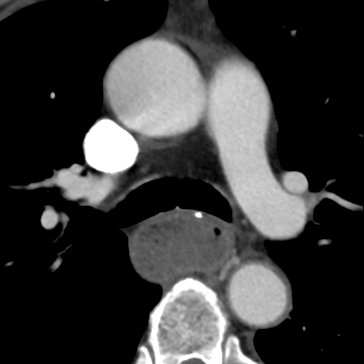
Transverse CT angiography image through the chest.
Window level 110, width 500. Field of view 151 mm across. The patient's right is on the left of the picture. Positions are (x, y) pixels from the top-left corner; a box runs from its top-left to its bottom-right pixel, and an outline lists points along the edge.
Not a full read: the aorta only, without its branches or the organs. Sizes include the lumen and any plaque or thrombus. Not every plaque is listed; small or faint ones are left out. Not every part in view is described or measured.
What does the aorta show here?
Ascending aorta: (108, 39)-(205, 136)
- finding: mildly dilated
- size: 42 x 39 mm
Descending thoracic aorta: (229, 262)-(289, 325)
- finding: no aneurysm, dissection or stenosis
- size: measuring 27 by 25 mm
- non-calcified plaque or thrombus: (282, 276), on the left anterior side